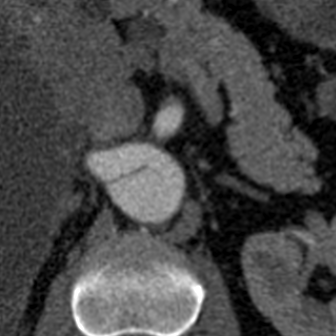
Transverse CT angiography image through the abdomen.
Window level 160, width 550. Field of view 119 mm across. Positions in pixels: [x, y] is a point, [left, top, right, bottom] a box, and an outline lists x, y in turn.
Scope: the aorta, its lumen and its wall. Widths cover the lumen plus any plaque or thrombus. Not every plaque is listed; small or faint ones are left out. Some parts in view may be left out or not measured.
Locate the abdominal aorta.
Outline [128, 145, 148, 145, 167, 164, 181, 172, 181, 195, 175, 208, 160, 220, 141, 220, 129, 214, 110, 193, 110, 172, 118, 153].
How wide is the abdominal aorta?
29 x 24 mm.
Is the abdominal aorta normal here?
Dissection.
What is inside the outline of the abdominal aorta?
True lumen: outline [128, 145, 148, 145, 158, 159, 112, 178, 110, 172, 116, 157], on the right anterior side. False lumen: [150, 193], on the left posterior side, near 210 HU.